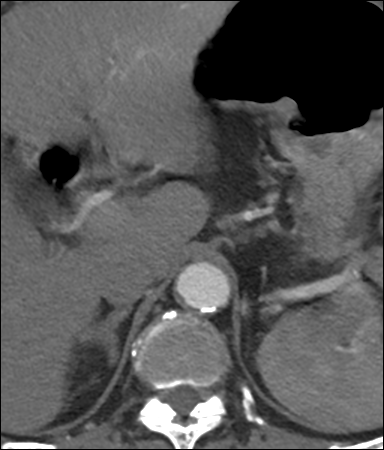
Transverse CT angiogram image through the aorta.
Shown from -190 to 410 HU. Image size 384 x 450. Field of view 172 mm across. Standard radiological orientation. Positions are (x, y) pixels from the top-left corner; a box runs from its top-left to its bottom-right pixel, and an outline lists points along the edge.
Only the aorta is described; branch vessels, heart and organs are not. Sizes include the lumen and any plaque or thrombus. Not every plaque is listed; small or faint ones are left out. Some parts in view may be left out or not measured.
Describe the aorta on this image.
Aorta: outline (198, 264) (215, 267) (224, 276) (227, 284) (225, 301) (210, 314) (199, 312) (179, 292) (180, 276) (190, 266)
- finding: single lumen, without aneurysm or stenosis
- size: 23 x 20 mm
- calcified plaque: (205, 310), on the posterior side